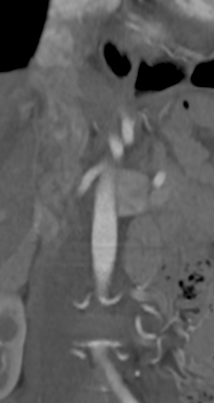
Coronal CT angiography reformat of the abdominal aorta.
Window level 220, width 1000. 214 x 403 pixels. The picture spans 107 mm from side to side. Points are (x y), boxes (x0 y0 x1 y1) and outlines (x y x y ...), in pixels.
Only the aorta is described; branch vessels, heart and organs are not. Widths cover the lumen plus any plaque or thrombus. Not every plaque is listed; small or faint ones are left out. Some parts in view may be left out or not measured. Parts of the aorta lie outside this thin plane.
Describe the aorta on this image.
Abdominal aorta: outline (105 179 110 179 112 185 116 244 107 280 99 283 92 252 92 225 96 197)
- finding: unremarkable
- size: greatest width here about 12 mm